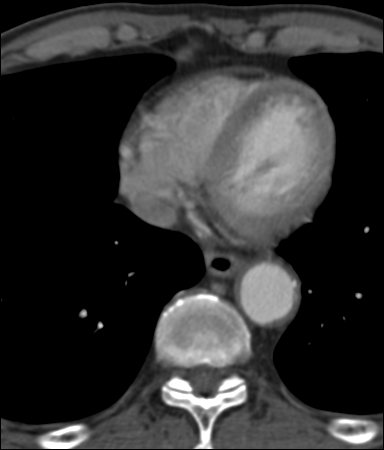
Transverse CT angiogram image through the chest.
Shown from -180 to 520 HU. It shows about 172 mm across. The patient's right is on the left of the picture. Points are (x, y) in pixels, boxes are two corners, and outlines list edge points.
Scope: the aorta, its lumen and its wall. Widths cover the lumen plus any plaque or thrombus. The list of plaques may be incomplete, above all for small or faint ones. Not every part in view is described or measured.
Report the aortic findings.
Descending aorta: outline (261, 264) (277, 266) (296, 279) (296, 299) (281, 317) (269, 321) (254, 320) (246, 312) (242, 302) (243, 279)
- finding: no aneurysm, dissection or stenosis
- size: diameter about 25 mm